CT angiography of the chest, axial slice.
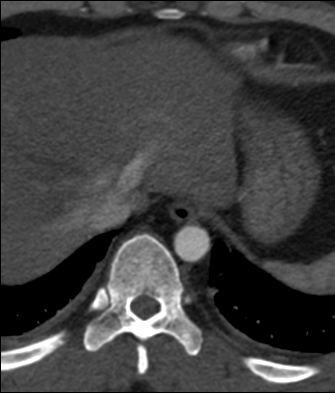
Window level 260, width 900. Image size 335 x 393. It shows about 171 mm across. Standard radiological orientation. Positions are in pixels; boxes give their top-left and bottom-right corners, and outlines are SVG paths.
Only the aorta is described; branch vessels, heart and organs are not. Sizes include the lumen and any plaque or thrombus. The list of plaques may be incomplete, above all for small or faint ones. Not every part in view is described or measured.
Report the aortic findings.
Descending aorta: outline M186 227L202 229L209 239L207 249L195 260H185L176 251L177 234Z
- finding: no aneurysm, dissection or stenosis
- size: measuring 18 by 17 mm
- contrast-filled lumen: about 380 HU